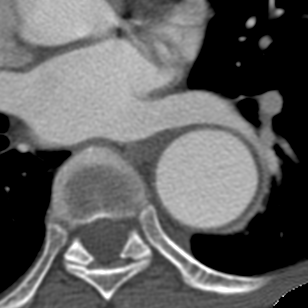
CT angiogram of the chest, axial slice.
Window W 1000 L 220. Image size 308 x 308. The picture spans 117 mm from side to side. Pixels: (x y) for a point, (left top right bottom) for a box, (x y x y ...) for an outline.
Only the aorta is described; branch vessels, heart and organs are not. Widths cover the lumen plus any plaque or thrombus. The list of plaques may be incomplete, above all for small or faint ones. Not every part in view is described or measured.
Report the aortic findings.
Descending thoracic aorta: outline (195 131 223 131 232 135 245 146 255 165 257 181 250 201 233 219 219 226 200 227 182 222 170 212 157 192 157 163 164 151 175 140)
- finding: aneurysm
- size: diameter about 38 mm